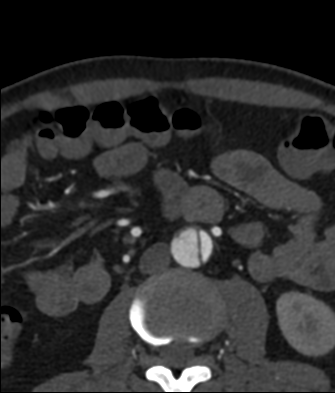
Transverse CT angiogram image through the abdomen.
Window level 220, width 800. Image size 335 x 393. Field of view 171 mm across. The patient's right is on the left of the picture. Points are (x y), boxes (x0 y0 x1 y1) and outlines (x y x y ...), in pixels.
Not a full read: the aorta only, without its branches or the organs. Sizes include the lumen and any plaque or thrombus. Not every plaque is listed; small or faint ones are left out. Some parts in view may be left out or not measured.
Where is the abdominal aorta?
(172 229 211 266).
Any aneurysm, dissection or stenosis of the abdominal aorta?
Dissection, with two lumens.
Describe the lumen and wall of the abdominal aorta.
True lumen: (205 245), along the left wall. False lumen: (185 250), along the right wall, about 340 HU.
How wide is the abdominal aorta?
About 20 mm across.